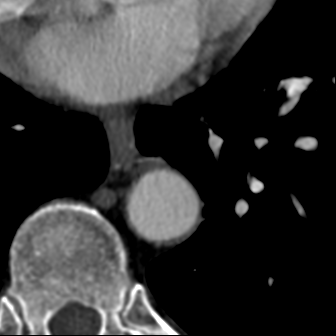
CT angiography of the chest, axial slice.
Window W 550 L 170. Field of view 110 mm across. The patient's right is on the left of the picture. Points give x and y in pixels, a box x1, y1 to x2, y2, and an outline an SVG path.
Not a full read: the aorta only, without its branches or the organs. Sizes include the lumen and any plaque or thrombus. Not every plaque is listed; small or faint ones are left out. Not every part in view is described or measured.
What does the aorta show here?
Descending thoracic aorta: x1=128 y1=169 x2=198 y2=243
- finding: not aneurysmal, dissected or narrowed
- size: diameter about 24 mm